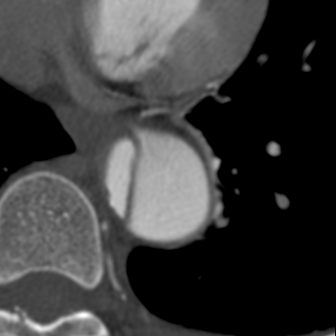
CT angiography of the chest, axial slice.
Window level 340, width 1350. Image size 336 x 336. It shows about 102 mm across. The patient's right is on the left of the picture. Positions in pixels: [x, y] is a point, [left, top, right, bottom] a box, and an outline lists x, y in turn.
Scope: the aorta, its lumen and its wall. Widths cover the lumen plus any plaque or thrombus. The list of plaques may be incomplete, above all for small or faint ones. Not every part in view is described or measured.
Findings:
Descending aorta [104, 130, 218, 241]: dissected, with a true and a false lumen, short axis about 32 mm (oblique cut). True lumen: outline [127, 137, 132, 140, 132, 185, 123, 190, 128, 192, 128, 205, 125, 216, 118, 217, 120, 210, 104, 185, 104, 166, 111, 146], on the right side. False lumen: [170, 192], about 590 HU.
Summary:
Dissection of the descending aorta.